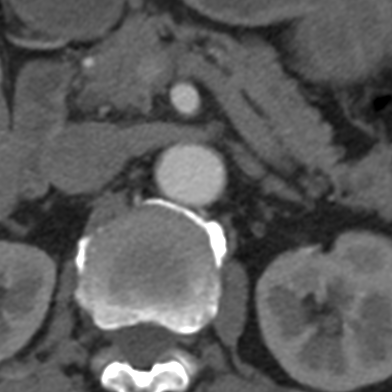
Transverse CT angiogram image through the abdomen.
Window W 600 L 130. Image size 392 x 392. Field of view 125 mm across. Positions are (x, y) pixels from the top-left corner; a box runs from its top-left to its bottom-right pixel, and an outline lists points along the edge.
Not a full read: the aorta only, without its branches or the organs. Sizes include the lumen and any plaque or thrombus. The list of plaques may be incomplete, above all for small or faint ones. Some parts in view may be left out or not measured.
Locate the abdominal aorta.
(157, 143)-(223, 203).
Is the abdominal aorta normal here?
No aneurysm, dissection or stenosis.
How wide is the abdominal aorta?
Diameter about 21 mm.
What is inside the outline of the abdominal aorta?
Contrast-filled lumen: about 230 HU.